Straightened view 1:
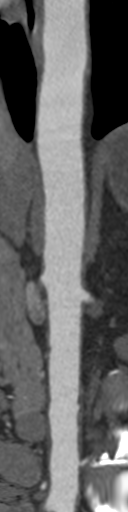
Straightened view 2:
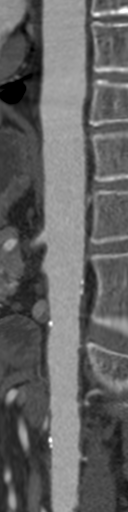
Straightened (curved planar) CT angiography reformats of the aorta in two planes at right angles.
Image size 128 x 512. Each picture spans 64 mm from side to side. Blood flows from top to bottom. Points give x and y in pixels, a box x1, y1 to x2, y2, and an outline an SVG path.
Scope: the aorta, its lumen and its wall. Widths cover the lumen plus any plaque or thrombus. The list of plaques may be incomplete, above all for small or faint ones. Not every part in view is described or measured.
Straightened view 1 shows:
Aorta from the descending thoracic part to the abdominal part x1=40 y1=0 x2=87 y2=511: single lumen, without aneurysm or stenosis, up to about 22 mm wide on this picture.
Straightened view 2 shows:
Aorta from the descending thoracic part to the abdominal part x1=39 y1=0 x2=86 y2=511: not aneurysmal, dissected or narrowed, up to about 22 mm wide on this picture. Calcified plaque: (x=50, y=440); (x=51, y=323).
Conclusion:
No aneurysm, dissection or stenosis here. Atherosclerosis, with calcified plaque.